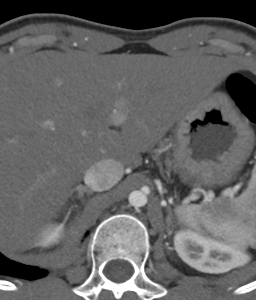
CT angiography of the aorta, axial slice.
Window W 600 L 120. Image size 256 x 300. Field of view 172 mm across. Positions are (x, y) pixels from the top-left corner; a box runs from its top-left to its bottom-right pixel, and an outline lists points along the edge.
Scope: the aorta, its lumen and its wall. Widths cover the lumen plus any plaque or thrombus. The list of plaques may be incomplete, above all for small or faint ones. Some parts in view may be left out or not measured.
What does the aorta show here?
[{"segment": "aorta", "location": "(130, 191)-(145, 205)", "finding": "single lumen, without aneurysm or stenosis", "size": "diameter about 11 mm", "lumen": "near 270 HU"}]